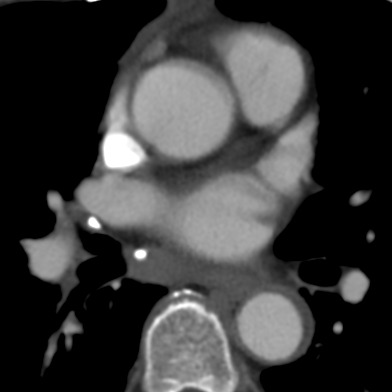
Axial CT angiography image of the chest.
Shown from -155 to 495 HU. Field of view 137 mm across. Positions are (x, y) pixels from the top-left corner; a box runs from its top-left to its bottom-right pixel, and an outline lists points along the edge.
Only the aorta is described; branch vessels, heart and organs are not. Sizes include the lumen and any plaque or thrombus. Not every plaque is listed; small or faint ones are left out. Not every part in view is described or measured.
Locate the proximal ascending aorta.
(129, 63)-(234, 158).
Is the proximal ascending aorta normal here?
No aneurysm, dissection or stenosis.
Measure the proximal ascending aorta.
About 34 mm across.
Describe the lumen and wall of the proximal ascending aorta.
Patent lumen: near 260 HU.
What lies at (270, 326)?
Patent lumen of the descending thoracic aorta.
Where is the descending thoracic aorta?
(235, 285)-(312, 363).
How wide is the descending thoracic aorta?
Diameter about 27 mm.
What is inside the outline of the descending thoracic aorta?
Patent lumen: outline (260, 293) (281, 295) (293, 305) (301, 320) (301, 339) (283, 359) (260, 357) (240, 337) (238, 315) (242, 307), near 270 HU. Non-calcified plaque or thrombus: outline (268, 285) (295, 291) (308, 306) (312, 330) (302, 349) (298, 348) (302, 339) (300, 316) (287, 298) (276, 292) (265, 292) (264, 287), along the left anterior wall.
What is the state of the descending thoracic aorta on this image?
No aneurysm, dissection or stenosis.